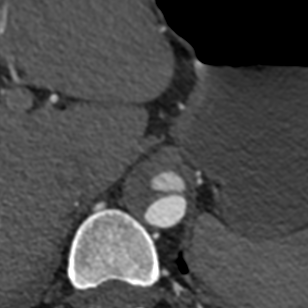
CT angiogram of the aorta, axial slice.
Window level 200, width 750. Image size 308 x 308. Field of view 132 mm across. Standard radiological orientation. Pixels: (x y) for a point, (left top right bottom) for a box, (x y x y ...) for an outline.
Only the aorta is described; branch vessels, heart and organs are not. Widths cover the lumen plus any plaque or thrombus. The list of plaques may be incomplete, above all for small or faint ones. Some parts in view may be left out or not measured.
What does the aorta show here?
[{"segment": "aorta", "location": "(123 162 185 227)", "finding": "dissection, with two lumens", "size": "measuring 30 by 25 mm", "true lumen": "(169 211), along the left posterior wall, about 380 HU", "false lumen": "(167 181), on the left anterior side, near 300 HU", "non-calcified wall material": "(137 191), along the right anterior wall"}]